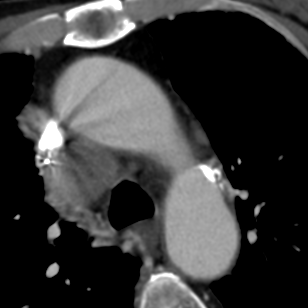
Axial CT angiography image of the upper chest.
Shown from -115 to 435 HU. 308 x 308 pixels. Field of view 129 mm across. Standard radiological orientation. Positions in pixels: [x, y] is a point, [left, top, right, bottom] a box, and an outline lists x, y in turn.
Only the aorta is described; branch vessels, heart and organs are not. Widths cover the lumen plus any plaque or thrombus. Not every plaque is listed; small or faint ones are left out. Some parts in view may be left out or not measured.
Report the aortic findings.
[{"segment": "aortic arch", "location": "outline [93, 57, 123, 63, 144, 76, 164, 97, 186, 158, 209, 166, 220, 177, 218, 191, 236, 230, 230, 262, 220, 272, 210, 277, 188, 274, 163, 251, 162, 206, 176, 178, 172, 165, 147, 150, 96, 141, 59, 116, 59, 81, 77, 62]", "finding": "no aneurysm, dissection or stenosis", "size": "cut lengthwise, about 33 mm wide", "wall calcification": "[207, 172]"}]